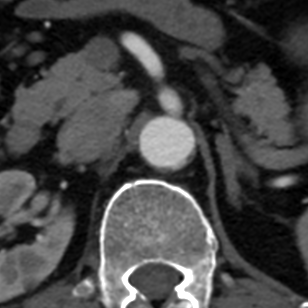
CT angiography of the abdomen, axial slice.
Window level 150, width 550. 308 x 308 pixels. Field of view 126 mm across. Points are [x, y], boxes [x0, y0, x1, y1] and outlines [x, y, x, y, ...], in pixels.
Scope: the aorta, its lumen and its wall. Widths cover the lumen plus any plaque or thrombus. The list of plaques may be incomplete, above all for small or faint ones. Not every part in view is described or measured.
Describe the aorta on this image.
Abdominal aorta [142, 119, 191, 169]: no aneurysm, dissection or stenosis, about 21 mm across.